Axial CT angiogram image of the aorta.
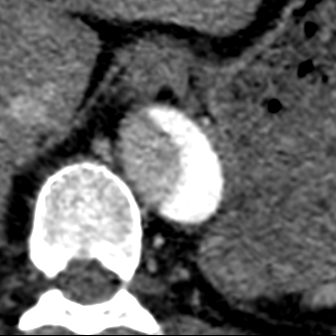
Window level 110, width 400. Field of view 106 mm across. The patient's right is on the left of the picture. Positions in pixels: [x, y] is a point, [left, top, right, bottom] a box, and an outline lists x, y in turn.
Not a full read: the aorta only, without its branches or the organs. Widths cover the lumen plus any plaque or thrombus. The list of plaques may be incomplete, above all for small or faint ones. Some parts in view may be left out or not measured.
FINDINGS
Aorta [120, 107, 223, 223]: dissection, short axis about 30 mm (oblique cut). True lumen: [152, 182], on the right side, near 160 HU. False lumen: outline [146, 107, 172, 107, 182, 111, 211, 140, 212, 150, 221, 161, 223, 191, 219, 205, 199, 223, 174, 221, 158, 211, 157, 198, 169, 191, 171, 157, 175, 152, 169, 148, 169, 135, 156, 129, 146, 117], on the left side, about 350 HU. Non-calcified plaque or thrombus: [140, 196], on the right posterior side.
Summary:
Dissection of the aorta.